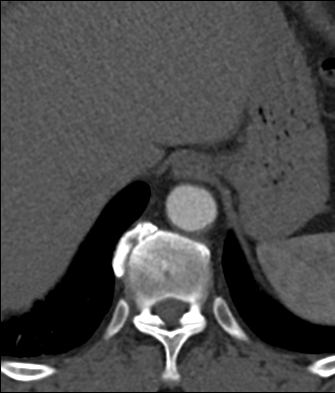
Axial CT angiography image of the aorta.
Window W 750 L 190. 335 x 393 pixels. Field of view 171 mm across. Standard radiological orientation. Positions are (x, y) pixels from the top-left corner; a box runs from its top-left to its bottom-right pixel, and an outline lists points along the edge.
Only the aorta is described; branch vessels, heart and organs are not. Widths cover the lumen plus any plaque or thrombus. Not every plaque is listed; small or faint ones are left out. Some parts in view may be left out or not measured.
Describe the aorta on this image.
Aorta (168, 186)-(215, 230): not aneurysmal, dissected or narrowed, about 24 mm across. Lumen: near 280 HU.